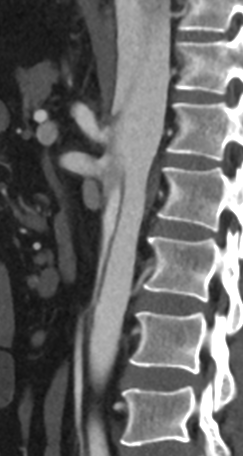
Sagittal CT angiography reformat of the abdominal aorta.
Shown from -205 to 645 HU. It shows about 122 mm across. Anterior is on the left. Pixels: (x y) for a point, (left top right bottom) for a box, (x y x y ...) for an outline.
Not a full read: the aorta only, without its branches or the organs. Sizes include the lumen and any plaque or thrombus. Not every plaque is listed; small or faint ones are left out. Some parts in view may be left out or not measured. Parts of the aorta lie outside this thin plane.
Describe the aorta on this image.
Aorta from the descending thoracic part to the abdominal part: outline (116 0 168 1 170 75 162 133 144 184 130 293 111 364 104 376 96 378 90 336 96 300 100 299 98 273 108 203 102 166 108 150 104 129 113 121 120 56)
- finding: dissected, though this cut is not the best view of it
- size: greatest width here about 26 mm
- true lumen: (111 212)
- false lumen: (142 71); (164 8)